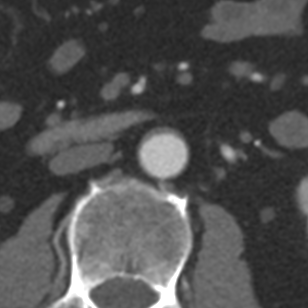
Axial CT angiogram image of the abdomen.
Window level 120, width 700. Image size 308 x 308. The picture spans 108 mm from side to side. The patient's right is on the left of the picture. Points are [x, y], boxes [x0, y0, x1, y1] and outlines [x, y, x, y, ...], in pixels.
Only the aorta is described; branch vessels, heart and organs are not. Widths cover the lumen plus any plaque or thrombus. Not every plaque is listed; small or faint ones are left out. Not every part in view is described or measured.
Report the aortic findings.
Abdominal aorta [140, 124, 185, 175]: no aneurysm, dissection or stenosis, measuring 19 by 16 mm. Contrast-filled lumen: [163, 155], near 280 HU. Non-calcified plaque or thrombus: outline [152, 124, 173, 124, 185, 140, 169, 133, 153, 135, 141, 142, 140, 132], on the anterior side.